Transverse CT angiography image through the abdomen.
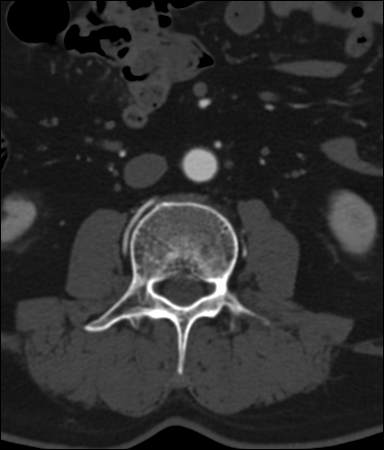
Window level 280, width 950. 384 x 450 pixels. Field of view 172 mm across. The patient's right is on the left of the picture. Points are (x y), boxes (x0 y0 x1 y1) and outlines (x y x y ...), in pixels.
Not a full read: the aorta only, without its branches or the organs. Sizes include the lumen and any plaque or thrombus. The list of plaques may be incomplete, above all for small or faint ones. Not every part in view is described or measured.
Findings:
Abdominal aorta (183 150 216 180): no aneurysm, dissection or stenosis, 15 x 14 mm.
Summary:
No aneurysm, dissection or stenosis here.